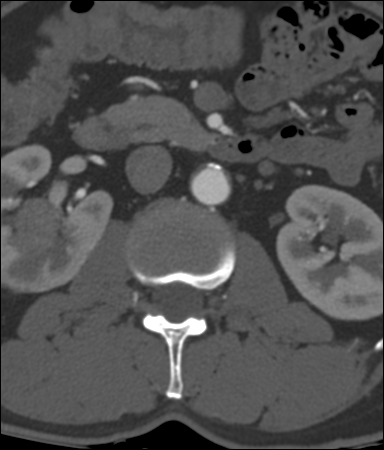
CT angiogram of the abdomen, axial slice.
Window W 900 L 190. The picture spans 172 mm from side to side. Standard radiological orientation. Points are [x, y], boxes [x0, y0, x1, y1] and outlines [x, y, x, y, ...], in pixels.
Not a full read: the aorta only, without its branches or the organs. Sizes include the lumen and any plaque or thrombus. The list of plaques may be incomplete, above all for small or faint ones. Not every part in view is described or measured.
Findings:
Abdominal aorta [191, 162, 231, 203]: not aneurysmal, dissected or narrowed, about 19 mm across. Contrast-filled lumen: outline [208, 167, 218, 170, 227, 180, 228, 193, 218, 203, 204, 203, 192, 191, 194, 178], about 350 HU. Non-calcified plaque or thrombus: [199, 168], on the right anterior side; [227, 173], on the left anterior side. Wall calcification: [217, 167], along the anterior wall.
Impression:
No aneurysm, dissection or stenosis here. Atherosclerosis, with calcified plaque and non-calcified plaque or thrombus.